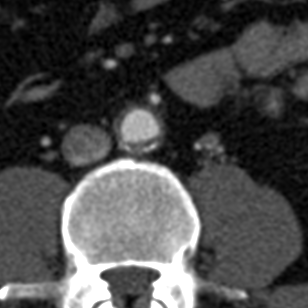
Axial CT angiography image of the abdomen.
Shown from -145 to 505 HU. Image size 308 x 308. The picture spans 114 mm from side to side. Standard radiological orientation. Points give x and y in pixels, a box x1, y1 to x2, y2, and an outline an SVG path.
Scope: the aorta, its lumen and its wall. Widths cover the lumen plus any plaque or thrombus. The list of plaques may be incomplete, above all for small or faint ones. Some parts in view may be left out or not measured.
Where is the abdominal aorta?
Outline M129 106H148L161 119V137L155 145L138 154L124 150L116 137V119Z.
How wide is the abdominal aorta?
18 x 17 mm.
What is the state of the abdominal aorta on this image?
Not aneurysmal, dissected or narrowed.
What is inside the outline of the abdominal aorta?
Lumen: outline M135 108L146 110L155 119L159 133L144 141L125 142L120 126L124 117Z, about 300 HU. Non-calcified wall material: outline M154 137L158 139L157 143L148 150H138L128 145L129 142L137 144Z, on the posterior side, near 100 HU.